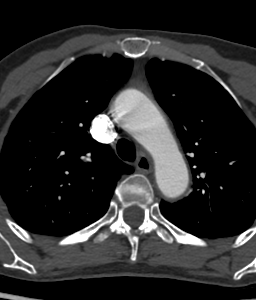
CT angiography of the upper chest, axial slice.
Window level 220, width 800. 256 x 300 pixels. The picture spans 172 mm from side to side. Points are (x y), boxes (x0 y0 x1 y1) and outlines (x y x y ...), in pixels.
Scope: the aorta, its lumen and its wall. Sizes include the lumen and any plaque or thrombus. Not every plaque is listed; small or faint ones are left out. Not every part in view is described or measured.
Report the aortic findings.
[{"segment": "aortic arch", "location": "outline (127 89 136 89 140 91 156 106 163 116 181 154 189 176 189 189 183 197 177 200 166 200 157 193 155 189 155 164 151 154 116 121 113 115 113 102 121 92)", "finding": "single lumen, without aneurysm or stenosis", "size": "cut lengthwise, about 26 mm wide", "contrast-filled lumen": "about 390 HU"}]